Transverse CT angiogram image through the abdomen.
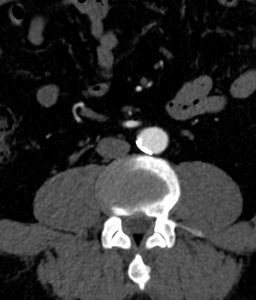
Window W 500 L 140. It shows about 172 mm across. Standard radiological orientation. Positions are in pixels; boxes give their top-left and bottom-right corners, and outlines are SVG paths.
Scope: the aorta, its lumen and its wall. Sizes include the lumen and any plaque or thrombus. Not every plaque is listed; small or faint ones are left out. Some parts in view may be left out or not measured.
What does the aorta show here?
Abdominal aorta: x1=136 y1=128 x2=166 y2=153
- finding: single lumen, without aneurysm or stenosis
- size: short axis about 17 mm (oblique cut)
- patent lumen: outline M148 128L160 129L166 135L165 147L159 152L145 145L143 138L139 135L143 130Z, about 280 HU
- wall calcification: (x=139, y=144), on the right posterior side